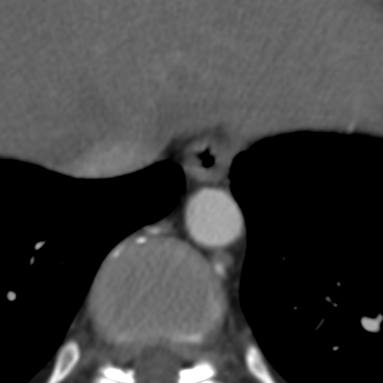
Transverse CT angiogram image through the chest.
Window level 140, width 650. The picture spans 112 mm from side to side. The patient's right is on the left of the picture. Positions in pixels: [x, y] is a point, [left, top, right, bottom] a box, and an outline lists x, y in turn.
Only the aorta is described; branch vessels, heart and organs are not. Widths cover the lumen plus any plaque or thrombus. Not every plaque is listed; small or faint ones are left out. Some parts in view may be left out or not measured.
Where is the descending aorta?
[188, 190, 239, 244].
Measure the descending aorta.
Diameter about 16 mm.
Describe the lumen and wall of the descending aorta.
Lumen: near 240 HU.
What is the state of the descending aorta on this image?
Unremarkable.